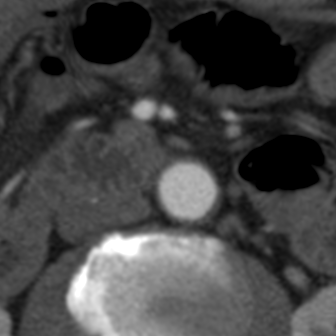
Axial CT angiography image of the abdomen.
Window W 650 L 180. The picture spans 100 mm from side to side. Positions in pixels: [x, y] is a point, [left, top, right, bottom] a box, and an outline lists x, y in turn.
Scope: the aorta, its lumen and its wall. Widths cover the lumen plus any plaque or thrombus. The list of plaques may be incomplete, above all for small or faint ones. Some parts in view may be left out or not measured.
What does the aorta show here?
Abdominal aorta [160, 164, 220, 224]: single lumen, without aneurysm or stenosis, 20 x 17 mm. Contrast-filled lumen: outline [177, 164, 194, 164, 213, 183, 213, 199, 197, 217, 175, 215, 160, 194, 160, 181]. Non-calcified wall material: [215, 205], along the left posterior wall.